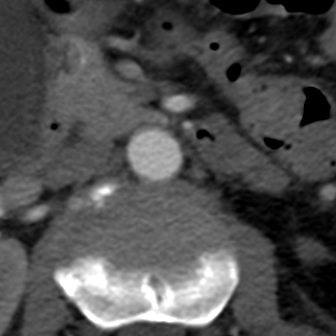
Axial CT angiogram image of the abdomen.
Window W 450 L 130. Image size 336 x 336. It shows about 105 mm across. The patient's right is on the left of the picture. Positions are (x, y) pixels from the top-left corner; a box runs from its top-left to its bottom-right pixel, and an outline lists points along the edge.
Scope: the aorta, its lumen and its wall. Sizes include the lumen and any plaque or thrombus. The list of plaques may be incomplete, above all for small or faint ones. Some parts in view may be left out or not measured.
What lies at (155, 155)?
Patent lumen of the abdominal aorta.
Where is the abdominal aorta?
(130, 132)-(178, 178).
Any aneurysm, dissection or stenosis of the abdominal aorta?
Not aneurysmal, dissected or narrowed.
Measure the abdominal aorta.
About 15 mm across.
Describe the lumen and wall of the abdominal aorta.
Patent lumen: near 200 HU.